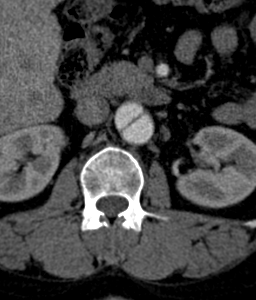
Axial CT angiogram image of the abdomen.
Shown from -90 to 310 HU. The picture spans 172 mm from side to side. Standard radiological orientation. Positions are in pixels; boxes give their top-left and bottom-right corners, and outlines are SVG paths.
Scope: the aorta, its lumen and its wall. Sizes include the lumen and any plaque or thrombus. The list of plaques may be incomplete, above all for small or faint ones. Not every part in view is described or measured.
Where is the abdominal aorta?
x1=115 y1=102 x2=152 y2=143.
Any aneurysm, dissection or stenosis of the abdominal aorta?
Dissection, with two lumens.
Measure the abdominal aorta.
Measuring 30 by 23 mm.
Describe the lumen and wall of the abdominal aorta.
True lumen: (x=125, y=113), on the right anterior side. False lumen: outline M142 113L147 115L152 122V134L145 142H129L123 137L122 131L130 125L133 127V123L141 117Z, along the left posterior wall, near 180 HU.